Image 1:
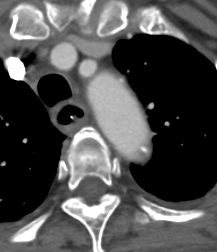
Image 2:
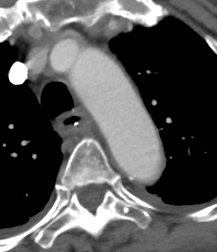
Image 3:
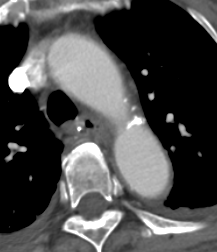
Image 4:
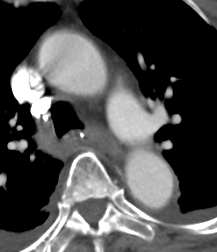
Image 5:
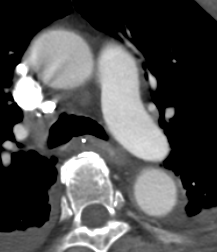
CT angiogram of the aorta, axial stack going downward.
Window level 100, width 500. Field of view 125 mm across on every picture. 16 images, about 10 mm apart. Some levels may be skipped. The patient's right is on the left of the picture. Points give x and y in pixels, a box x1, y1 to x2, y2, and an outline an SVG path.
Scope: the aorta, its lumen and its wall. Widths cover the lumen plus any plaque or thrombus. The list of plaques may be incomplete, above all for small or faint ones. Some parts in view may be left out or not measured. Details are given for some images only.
Image 3. Aortic arch outline M69 36L93 43L108 57L120 77L126 118L139 117L166 158L168 175L156 193H139L123 176L116 160L120 129L116 120L65 89L51 73L52 46L61 37Z: single lumen, without aneurysm or stenosis, cut lengthwise, about 29 mm wide. Calcified plaque: (x=136, y=120).
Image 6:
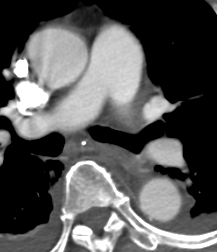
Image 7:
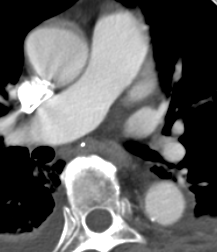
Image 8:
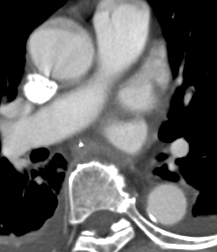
Image 7. Ascending aorta outline M40 29H58L71 32L85 45L87 49L85 63L68 82L59 84L55 78H45L38 74L33 67L29 51V37Z: single lumen, without aneurysm or stenosis, short axis about 30 mm (oblique cut). Descending thoracic aorta outline M162 182L171 184L179 192L183 201V208L180 214L170 222L152 221L150 213L146 209V196L150 189Z: single lumen, without aneurysm or stenosis, 24 x 22 mm.
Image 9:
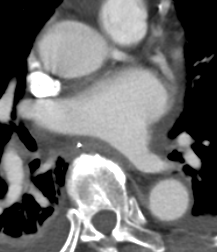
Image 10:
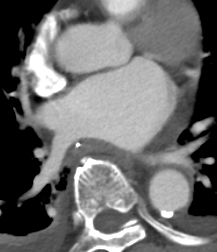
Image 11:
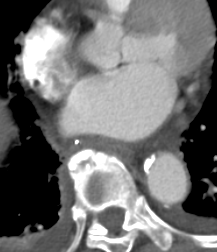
Image 9. Descending thoracic aorta outline M166 180L178 181L187 194L184 212L172 219H162L150 208L152 191L161 181Z: no aneurysm, dissection or stenosis, about 23 mm across.
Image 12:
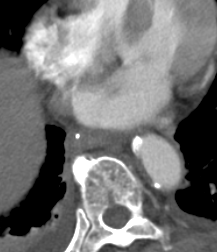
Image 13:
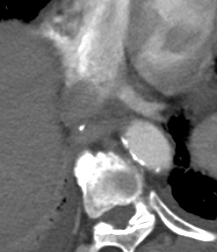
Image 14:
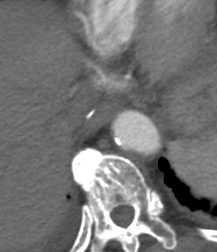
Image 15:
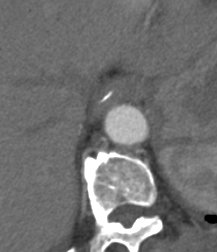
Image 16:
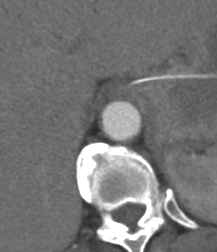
Image 14. Aorta outline M128 111L145 116L155 128L157 147L154 150L149 152L138 151L131 147H120L115 143L114 123L123 113Z: single lumen, without aneurysm or stenosis, short axis about 22 mm (oblique cut). Calcified plaque: (x=117, y=140), along the right posterior wall.
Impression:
No aneurysm, dissection or stenosis on these images. Atherosclerosis, with calcified plaque and non-calcified plaque or thrombus.